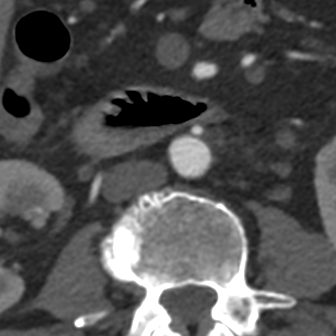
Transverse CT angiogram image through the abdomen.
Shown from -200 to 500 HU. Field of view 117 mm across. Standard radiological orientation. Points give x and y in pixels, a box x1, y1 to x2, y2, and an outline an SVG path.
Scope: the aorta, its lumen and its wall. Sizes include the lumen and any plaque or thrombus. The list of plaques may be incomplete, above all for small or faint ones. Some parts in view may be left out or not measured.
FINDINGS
Abdominal aorta x1=171 y1=138 x2=208 y2=176: not aneurysmal, dissected or narrowed, measuring 14 by 13 mm.
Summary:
No aneurysm, dissection or stenosis here.